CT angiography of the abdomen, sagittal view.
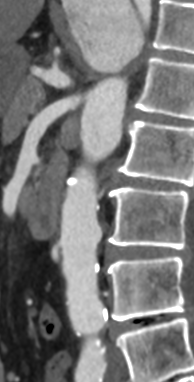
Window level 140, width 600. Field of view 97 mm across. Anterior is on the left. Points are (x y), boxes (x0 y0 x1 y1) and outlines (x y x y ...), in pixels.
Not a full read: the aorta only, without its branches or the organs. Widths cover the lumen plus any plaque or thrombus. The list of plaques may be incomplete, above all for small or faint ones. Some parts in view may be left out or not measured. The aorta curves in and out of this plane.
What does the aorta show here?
Aorta from the descending thoracic part to the diaphragm (62 0 151 76): aneurysm with dissection, cut off-center by this plane. True lumen: outline (134 0 150 0 150 17 146 25 143 24 145 19 141 17 141 12), about 290 HU. False lumen: (108 33), near 240 HU. Non-calcified plaque or thrombus: outline (128 62 141 62 142 64 135 72 120 75 120 71), near 60 HU.
Abdominal aorta outline (105 78 124 78 126 84 120 140 92 165 96 221 101 230 95 250 99 264 96 287 107 322 100 333 77 333 66 303 67 281 59 252 61 210 66 182 86 162 80 137 85 95): not aneurysmal, dissected or narrowed, up to about 20 mm wide on this picture. Calcified plaque: (71 181); (97 267); (105 313).